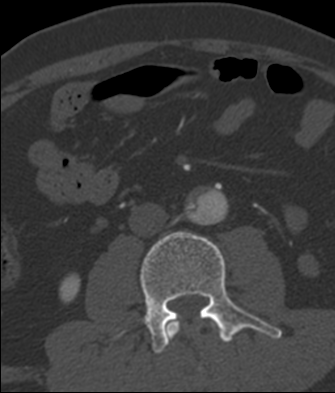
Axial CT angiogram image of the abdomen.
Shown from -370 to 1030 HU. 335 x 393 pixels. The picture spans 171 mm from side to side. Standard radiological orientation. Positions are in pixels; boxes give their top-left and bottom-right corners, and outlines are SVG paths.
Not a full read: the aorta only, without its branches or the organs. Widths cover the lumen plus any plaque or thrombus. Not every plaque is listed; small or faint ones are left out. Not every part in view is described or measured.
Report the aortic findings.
[{"segment": "abdominal aorta", "location": "x1=186 y1=187 x2=227 y2=224", "finding": "dissection", "size": "diameter about 21 mm", "true lumen": "(x=191, y=206), on the right side, near 220 HU", "false lumen": "outline M211 189L218 190L226 200L227 211L224 217L215 223L194 222L187 214L198 208L199 195Z, about 280 HU", "non-calcified plaque or thrombus": "outline M201 187H205L206 190L200 193L194 202L190 201L189 196Z, along the right anterior wall, about 70 HU"}]